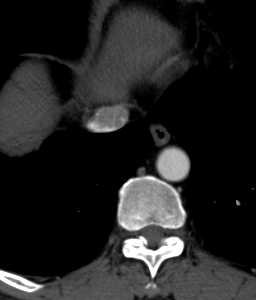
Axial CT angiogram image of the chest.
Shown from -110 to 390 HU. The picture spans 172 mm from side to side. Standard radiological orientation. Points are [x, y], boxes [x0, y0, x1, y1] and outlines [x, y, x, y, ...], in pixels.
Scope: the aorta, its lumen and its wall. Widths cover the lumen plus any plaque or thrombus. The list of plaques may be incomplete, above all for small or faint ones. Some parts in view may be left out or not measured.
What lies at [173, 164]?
Lumen of the descending thoracic aorta.
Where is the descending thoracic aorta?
[158, 149, 188, 179].
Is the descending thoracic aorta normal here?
Normal.
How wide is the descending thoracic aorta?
Diameter about 21 mm.
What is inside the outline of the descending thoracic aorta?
Lumen: near 240 HU.